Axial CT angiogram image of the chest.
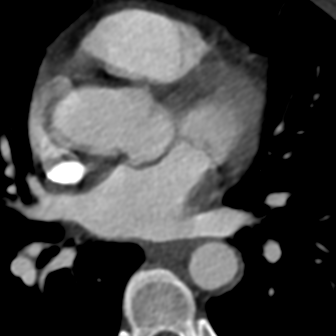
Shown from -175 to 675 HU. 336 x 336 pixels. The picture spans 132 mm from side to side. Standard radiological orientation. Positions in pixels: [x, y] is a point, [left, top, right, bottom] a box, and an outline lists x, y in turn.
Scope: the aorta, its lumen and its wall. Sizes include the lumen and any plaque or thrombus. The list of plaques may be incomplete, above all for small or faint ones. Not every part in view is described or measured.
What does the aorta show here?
Descending thoracic aorta [190, 242, 237, 289]: unremarkable, about 19 mm across. Contrast-filled lumen: near 350 HU.